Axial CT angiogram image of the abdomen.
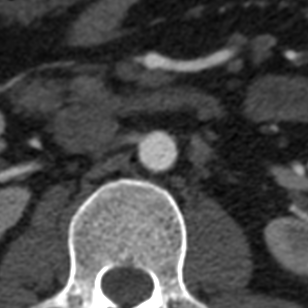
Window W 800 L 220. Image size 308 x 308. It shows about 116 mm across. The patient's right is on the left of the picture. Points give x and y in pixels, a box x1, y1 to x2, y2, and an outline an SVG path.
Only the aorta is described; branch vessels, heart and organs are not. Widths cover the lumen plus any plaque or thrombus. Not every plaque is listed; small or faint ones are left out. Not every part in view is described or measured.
Findings:
Abdominal aorta x1=139 y1=133 x2=174 y2=169: no aneurysm, dissection or stenosis, measuring 14 by 14 mm. Contrast-filled lumen: near 380 HU.
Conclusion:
No aneurysm, dissection or stenosis here.